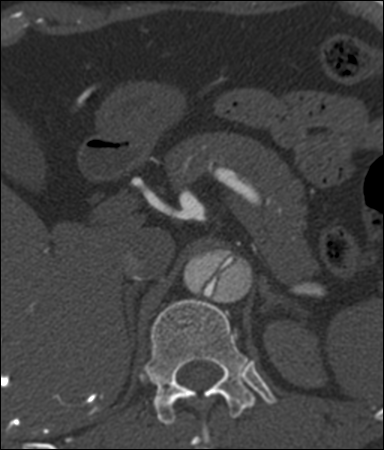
CT angiography of the aorta, axial slice.
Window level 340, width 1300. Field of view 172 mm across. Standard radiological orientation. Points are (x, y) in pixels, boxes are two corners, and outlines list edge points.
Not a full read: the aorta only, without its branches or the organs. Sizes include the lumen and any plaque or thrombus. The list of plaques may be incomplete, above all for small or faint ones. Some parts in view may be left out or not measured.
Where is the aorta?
(183, 249)-(251, 302).
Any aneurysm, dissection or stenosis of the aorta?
Dissection.
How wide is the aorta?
Measuring 31 by 23 mm.
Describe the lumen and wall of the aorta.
True lumen: outline (228, 254) (233, 255) (231, 268) (222, 280) (216, 278) (213, 295) (204, 296) (202, 290) (222, 269) (220, 265), about 430 HU. False lumen: outline (215, 249) (221, 249) (222, 253) (227, 251) (227, 254) (213, 274) (203, 282) (198, 293) (194, 293) (184, 280) (186, 264) (195, 255); outline (239, 258) (242, 258) (251, 269) (248, 290) (233, 302) (213, 300) (216, 285) (225, 278).